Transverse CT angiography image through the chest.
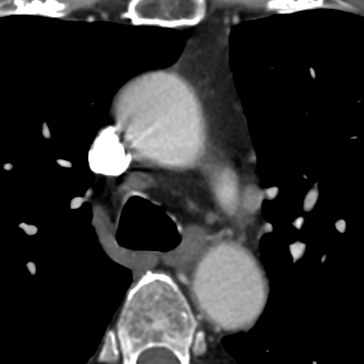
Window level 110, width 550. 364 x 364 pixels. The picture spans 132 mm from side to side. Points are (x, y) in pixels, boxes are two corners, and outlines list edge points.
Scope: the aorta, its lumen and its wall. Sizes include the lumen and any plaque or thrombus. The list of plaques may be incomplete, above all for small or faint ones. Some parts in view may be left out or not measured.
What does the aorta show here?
Ascending aorta: (112, 73)-(207, 165)
- finding: single lumen, without aneurysm or stenosis
- size: about 29 mm wide, cut at a slant
- non-calcified plaque or thrombus: outline (139, 75) (143, 77) (141, 83) (124, 96) (126, 104) (122, 107) (122, 120) (127, 120) (129, 124) (123, 129) (112, 116) (112, 100) (125, 83), on the right anterior side; (200, 110), on the left side; (204, 129), on the left side
Descending aorta: (193, 241)-(266, 331)
- finding: single lumen, without aneurysm or stenosis
- size: about 30 mm across
- lumen: outline (222, 246) (235, 249) (250, 260) (259, 277) (255, 282) (262, 291) (261, 304) (255, 314) (233, 326) (229, 323) (223, 325) (213, 318) (195, 291) (201, 264)
- non-calcified plaque or thrombus: (244, 325), on the posterior side; (258, 265), on the left anterior side